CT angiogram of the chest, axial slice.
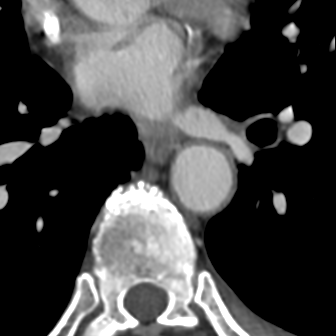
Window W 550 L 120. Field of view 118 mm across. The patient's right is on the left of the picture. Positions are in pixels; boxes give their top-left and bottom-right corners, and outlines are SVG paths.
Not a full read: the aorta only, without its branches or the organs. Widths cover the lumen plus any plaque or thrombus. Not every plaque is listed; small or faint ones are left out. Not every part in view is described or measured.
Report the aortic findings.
Descending thoracic aorta x1=172 y1=143 x2=234 y2=210: no aneurysm, dissection or stenosis, measuring 24 by 22 mm.